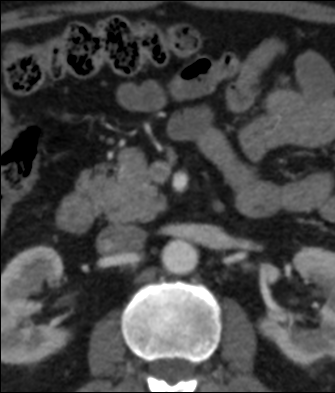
Axial CT angiogram image of the abdomen.
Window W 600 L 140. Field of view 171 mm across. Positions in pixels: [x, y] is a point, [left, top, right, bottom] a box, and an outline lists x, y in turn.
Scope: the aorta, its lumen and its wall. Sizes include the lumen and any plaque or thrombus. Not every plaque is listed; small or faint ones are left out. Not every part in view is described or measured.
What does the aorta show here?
Abdominal aorta: [162, 240, 197, 273]
- finding: single lumen, without aneurysm or stenosis
- size: about 17 mm across
- contrast-filled lumen: about 240 HU